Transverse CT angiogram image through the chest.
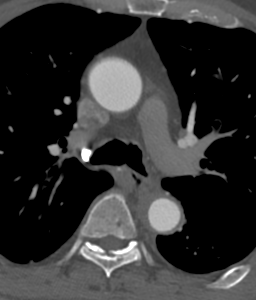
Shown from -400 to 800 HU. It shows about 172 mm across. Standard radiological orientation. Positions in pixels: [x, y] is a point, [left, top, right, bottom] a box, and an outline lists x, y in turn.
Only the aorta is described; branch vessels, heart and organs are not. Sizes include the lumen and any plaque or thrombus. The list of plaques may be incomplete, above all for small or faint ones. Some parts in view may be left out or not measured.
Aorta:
Ascending aorta [89, 58, 141, 111]: borderline calibre; not dissected or narrowed, diameter about 36 mm. Patent lumen: near 440 HU.
Descending thoracic aorta [148, 198, 179, 231]: not aneurysmal, dissected or narrowed, diameter about 22 mm.
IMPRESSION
Borderline calibre of the ascending aorta.